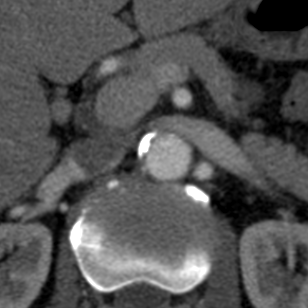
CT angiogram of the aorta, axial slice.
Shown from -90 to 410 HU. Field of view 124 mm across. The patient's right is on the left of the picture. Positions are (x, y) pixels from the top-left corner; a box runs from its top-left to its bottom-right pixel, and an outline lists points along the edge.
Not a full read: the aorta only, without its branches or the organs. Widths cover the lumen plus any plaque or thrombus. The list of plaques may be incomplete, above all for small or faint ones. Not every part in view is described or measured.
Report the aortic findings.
Aorta outline (152, 130) (174, 131) (186, 140) (191, 150) (194, 170) (179, 182) (155, 183) (140, 170) (135, 150) (140, 139): no aneurysm, dissection or stenosis, diameter about 23 mm. Patent lumen: outline (165, 133) (174, 133) (186, 143) (189, 162) (182, 175) (162, 180) (143, 166) (152, 143) (157, 136), about 230 HU. Wall calcification: (144, 144), on the right anterior side.